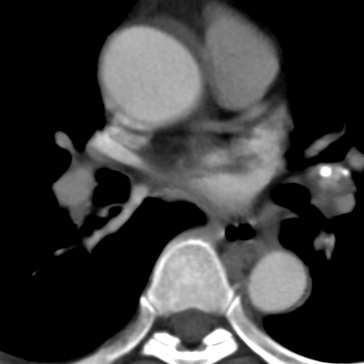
Transverse CT angiogram image through the chest.
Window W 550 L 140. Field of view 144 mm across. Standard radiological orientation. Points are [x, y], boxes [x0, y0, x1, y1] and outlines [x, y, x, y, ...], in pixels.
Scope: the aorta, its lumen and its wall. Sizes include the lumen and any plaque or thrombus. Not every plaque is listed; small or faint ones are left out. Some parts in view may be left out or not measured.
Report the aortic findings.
Ascending aorta: [103, 27, 199, 123]
- finding: borderline calibre; not dissected or narrowed
- size: diameter about 38 mm
Descending aorta: [249, 253, 309, 309]
- finding: not aneurysmal, dissected or narrowed
- size: diameter about 24 mm